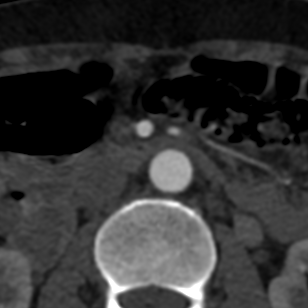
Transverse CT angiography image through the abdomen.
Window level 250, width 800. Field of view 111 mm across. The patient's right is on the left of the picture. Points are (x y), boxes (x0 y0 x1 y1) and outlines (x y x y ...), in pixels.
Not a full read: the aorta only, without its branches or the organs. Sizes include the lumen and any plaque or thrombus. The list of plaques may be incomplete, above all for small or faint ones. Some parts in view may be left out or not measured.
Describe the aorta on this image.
Abdominal aorta: (150 151 192 191)
- finding: normal
- size: measuring 16 by 15 mm
- patent lumen: near 370 HU